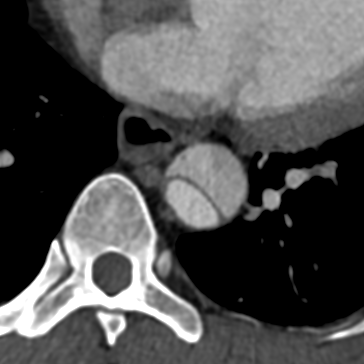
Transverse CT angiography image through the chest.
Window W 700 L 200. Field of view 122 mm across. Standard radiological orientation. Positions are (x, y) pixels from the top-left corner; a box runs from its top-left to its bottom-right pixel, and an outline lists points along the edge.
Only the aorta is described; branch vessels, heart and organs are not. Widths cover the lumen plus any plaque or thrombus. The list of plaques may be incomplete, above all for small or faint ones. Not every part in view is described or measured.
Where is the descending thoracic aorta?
(167, 145)-(244, 226).
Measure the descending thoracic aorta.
Diameter about 27 mm.
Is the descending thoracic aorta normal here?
Dissection, with two lumens.
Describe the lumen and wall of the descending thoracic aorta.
True lumen: (191, 205), on the right posterior side, about 340 HU. False lumen: (222, 184), on the left anterior side, near 270 HU.